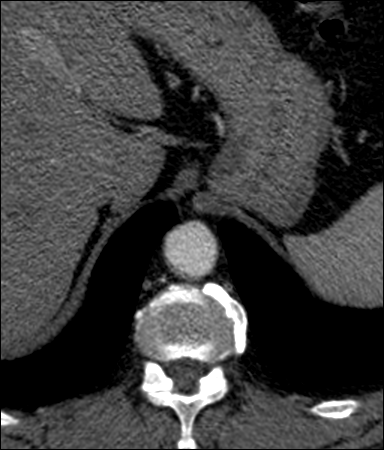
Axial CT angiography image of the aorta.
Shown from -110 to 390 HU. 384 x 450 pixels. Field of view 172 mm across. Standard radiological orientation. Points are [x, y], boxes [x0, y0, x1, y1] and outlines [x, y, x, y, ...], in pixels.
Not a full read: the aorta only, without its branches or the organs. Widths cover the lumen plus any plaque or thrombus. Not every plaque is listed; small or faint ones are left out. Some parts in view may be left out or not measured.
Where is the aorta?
Outline [191, 222, 198, 222, 207, 229, 215, 243, 215, 252, 212, 264, 205, 273, 195, 278, 183, 278, 178, 276, 164, 259, 162, 242, 173, 228, 183, 227].
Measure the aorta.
Measuring 25 by 24 mm.
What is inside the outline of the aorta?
Contrast-filled lumen: about 220 HU. Non-calcified wall material: [184, 275], on the posterior side.
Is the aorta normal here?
Single lumen, without aneurysm or stenosis.